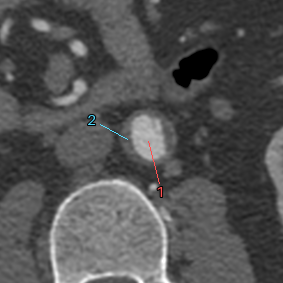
Axial CT angiography image of the abdomen.
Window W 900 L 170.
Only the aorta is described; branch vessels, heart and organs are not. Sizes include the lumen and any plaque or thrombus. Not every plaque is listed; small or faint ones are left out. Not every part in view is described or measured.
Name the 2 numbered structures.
1. Contrast-filled lumen of the abdominal aorta.
2. Non-calcified plaque or thrombus in the abdominal aorta.
No aneurysm, dissection or stenosis here. Atherosclerosis, with non-calcified plaque or thrombus.